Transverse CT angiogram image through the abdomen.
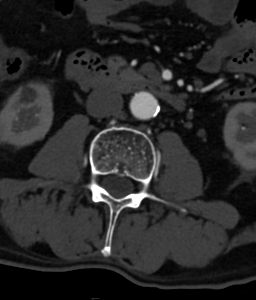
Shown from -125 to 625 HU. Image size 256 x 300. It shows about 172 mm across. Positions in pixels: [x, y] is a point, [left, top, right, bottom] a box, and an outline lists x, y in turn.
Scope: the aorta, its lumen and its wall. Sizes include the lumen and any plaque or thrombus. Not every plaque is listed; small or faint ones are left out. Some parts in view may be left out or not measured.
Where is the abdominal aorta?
[130, 91, 159, 119].
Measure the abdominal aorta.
21 x 19 mm.
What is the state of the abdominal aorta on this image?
No aneurysm, dissection or stenosis.
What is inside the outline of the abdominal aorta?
Patent lumen: about 360 HU. Wall calcification: [157, 110], along the left posterior wall.